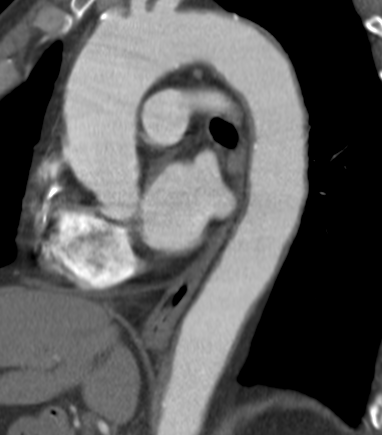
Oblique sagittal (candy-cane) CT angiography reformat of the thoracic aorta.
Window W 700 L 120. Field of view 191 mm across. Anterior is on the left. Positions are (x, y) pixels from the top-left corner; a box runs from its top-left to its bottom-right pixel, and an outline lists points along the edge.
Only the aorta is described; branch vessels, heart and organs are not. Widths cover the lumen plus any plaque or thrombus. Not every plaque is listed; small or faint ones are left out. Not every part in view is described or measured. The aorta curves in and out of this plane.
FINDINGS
Aorta from the ascending part to the diaphragm (63, 5)-(304, 434): mild dilatation in the arch, up to about 39 mm wide on this picture. Calcified plaque: (104, 16).
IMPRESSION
Mild dilatation of the aortic arch. Atherosclerosis, with aortic wall calcification.